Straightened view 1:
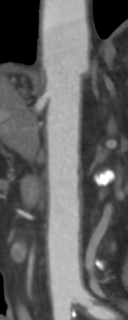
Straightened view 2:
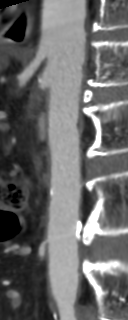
Straightened (curved planar) CT angiography reformats of the aorta in two planes at right angles.
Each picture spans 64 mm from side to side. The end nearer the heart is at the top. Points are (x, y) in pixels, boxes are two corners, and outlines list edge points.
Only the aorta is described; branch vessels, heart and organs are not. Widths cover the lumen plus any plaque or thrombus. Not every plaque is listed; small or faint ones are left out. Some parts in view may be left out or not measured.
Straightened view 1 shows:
Aorta from the descending thoracic part to the abdominal part (41, 0)-(100, 319): not aneurysmal, dissected or narrowed, greatest width here about 23 mm. Non-calcified wall material: (79, 307). Calcified plaque: (73, 314).
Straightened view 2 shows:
Aorta from the descending thoracic part to the abdominal part (38, 0)-(89, 319): not aneurysmal, dissected or narrowed, greatest width here about 24 mm. Non-calcified wall material: (55, 309); (80, 126). Calcified plaque: (52, 192); (79, 225).
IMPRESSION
No aneurysm, dissection or stenosis here. Atherosclerosis, with calcified plaque and non-calcified plaque or thrombus.